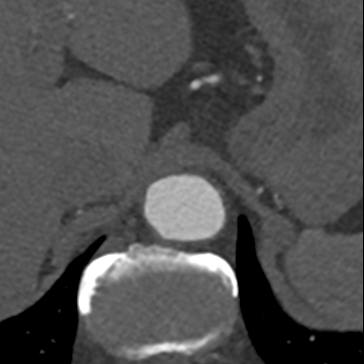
CT angiogram of the aorta, axial slice.
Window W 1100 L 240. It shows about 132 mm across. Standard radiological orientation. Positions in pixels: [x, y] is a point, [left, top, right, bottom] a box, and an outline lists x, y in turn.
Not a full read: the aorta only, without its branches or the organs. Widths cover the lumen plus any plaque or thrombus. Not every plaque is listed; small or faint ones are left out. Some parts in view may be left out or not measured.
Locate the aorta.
[144, 175, 223, 239].
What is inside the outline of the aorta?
Patent lumen: about 440 HU.
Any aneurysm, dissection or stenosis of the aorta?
Single lumen, without aneurysm or stenosis.
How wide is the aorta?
About 26 mm across.